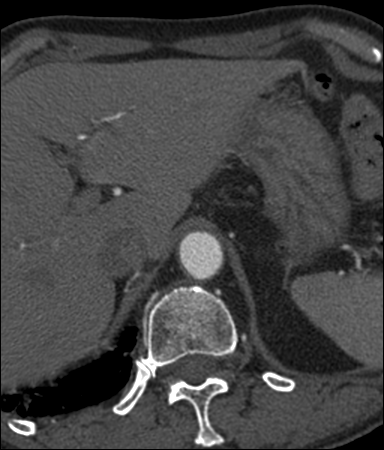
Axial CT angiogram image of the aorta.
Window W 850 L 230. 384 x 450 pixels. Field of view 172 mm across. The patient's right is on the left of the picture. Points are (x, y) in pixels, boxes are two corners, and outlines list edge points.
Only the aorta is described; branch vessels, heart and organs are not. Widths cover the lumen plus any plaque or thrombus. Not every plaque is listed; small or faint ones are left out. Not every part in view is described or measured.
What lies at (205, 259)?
Contrast-filled lumen of the aorta.
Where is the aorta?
(177, 230)-(228, 281).
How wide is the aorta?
About 23 mm across.
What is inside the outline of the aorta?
Contrast-filled lumen: (205, 259). Non-calcified plaque or thrombus: outline (213, 233) (217, 233) (225, 241) (228, 262) (216, 278) (210, 279) (222, 263) (221, 245), along the left wall.
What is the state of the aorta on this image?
No aneurysm, dissection or stenosis.